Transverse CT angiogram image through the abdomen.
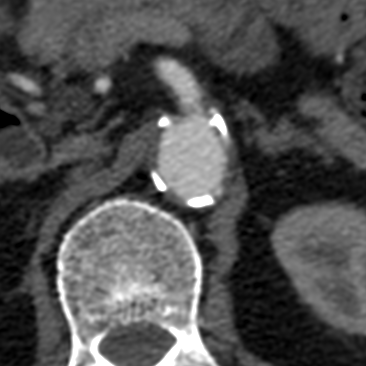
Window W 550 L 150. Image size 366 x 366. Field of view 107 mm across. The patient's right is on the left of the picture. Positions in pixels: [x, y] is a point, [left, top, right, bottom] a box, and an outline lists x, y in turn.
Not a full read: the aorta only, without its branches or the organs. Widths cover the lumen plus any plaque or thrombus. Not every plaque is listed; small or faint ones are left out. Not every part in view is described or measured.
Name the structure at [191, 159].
Lumen of the abdominal aorta.
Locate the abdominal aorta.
Outline [204, 113, 217, 113, 226, 124, 238, 155, 238, 178, 212, 206, 186, 206, 166, 195, 154, 181, 154, 166, 161, 152, 158, 123, 164, 117, 195, 120].
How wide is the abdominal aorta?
Measuring 28 by 25 mm.
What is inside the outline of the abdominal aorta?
Lumen: outline [184, 118, 208, 120, 221, 143, 223, 136, 229, 136, 229, 141, 222, 143, 226, 159, 218, 195, 197, 195, 185, 200, 167, 188, 156, 173, 165, 127], near 250 HU. Non-calcified wall material: outline [228, 147, 233, 147, 238, 155, 238, 178, 229, 191, 225, 190, 227, 180, 223, 179, 223, 170, 230, 166], on the left side, about 30 HU. Calcified plaque: [160, 185], on the right posterior side; [163, 122], on the right anterior side; [197, 202], on the posterior side; [219, 122], on the left anterior side.
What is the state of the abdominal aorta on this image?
Wider than usual; no dissection or stenosis.